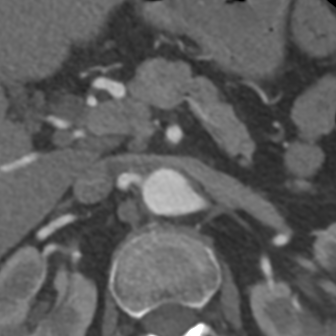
Axial CT angiogram image of the abdomen.
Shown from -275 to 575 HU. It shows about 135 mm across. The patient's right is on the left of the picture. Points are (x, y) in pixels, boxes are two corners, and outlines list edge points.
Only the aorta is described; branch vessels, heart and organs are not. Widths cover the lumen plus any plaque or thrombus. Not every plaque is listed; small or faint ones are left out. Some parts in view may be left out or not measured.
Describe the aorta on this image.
Abdominal aorta (139, 170)-(193, 212): not aneurysmal, dissected or narrowed, short axis about 17 mm (oblique cut).